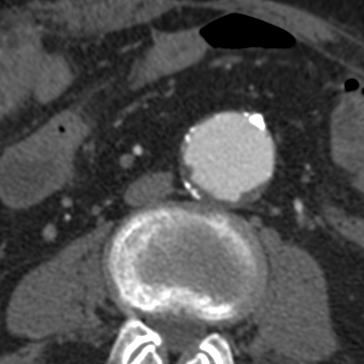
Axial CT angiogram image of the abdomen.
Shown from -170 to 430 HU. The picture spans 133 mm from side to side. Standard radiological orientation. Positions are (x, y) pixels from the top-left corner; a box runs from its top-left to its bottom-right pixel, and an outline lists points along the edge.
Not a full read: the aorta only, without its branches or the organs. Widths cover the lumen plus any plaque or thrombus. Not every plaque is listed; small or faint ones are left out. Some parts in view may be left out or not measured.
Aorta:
Abdominal aorta (180, 112)-(273, 201): aneurysmal dilatation, 36 x 33 mm. Lumen: (229, 157). Non-calcified plaque or thrombus: (187, 171), on the right side; (201, 191), on the right posterior side; outline (261, 183) (264, 188) (252, 198) (239, 199) (243, 191), on the left posterior side. Calcified plaque: (187, 185), along the right posterior wall; (258, 121), along the left anterior wall.
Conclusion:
Aneurysm of the abdominal aorta. Calcified plaque and non-calcified plaque or thrombus.